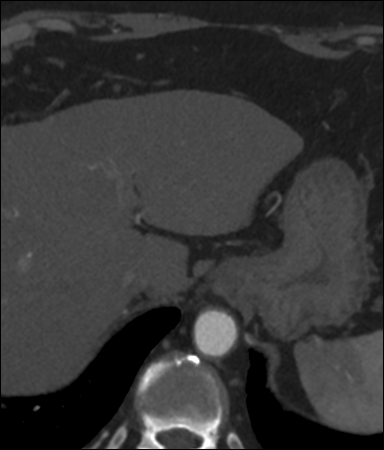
CT angiogram of the aorta, axial slice.
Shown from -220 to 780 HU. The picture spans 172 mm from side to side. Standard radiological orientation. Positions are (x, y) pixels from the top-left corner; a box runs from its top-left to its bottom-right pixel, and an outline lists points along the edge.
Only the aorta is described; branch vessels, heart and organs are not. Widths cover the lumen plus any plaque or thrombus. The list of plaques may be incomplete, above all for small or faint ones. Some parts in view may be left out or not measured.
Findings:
Aorta outline (207, 312) (224, 314) (233, 321) (233, 341) (222, 353) (206, 353) (197, 343) (197, 322): not aneurysmal, dissected or narrowed, diameter about 18 mm.
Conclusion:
No aneurysm, dissection or stenosis here.